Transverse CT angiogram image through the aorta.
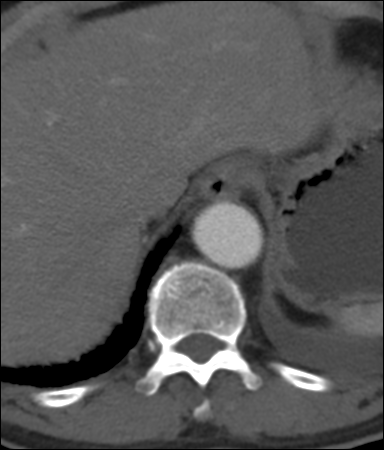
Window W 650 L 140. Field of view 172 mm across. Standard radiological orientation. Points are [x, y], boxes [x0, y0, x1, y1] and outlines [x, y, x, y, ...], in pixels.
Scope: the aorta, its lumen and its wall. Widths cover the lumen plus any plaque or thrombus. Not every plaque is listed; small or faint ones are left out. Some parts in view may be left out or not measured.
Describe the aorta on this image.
[{"segment": "aorta", "location": "[195, 204, 260, 266]", "finding": "not aneurysmal, dissected or narrowed", "size": "about 28 mm across", "lumen": "near 240 HU"}]